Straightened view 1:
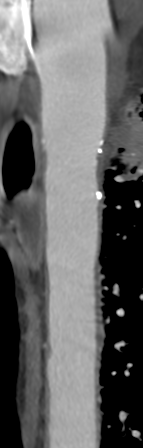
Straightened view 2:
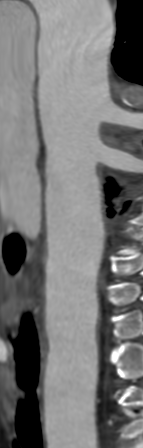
Straightened (curved planar) CT angiography reformats of the aorta in two planes at right angles.
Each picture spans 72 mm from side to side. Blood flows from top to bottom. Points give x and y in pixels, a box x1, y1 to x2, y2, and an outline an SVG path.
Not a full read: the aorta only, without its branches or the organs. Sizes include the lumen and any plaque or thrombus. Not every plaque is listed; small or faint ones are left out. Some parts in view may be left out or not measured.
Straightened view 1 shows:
Aorta from the ascending part to the descending thoracic part x1=30 y1=0 x2=111 y2=447: single lumen, without dissection or stenosis; this cut does not show the true width, up to about 34 mm wide on this picture. Non-calcified plaque or thrombus: (x=48, y=440); (x=98, y=169). Wall calcification: (x=99, y=194); (x=100, y=150).
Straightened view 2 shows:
Aorta from the ascending part to the descending thoracic part x1=28 y1=0 x2=114 y2=447: borderline calibre in the ascending part; not dissected or narrowed, up to about 36 mm wide on this picture.
Impression:
Borderline calibre of the ascending aorta. Atherosclerosis, with calcified plaque and non-calcified plaque or thrombus.